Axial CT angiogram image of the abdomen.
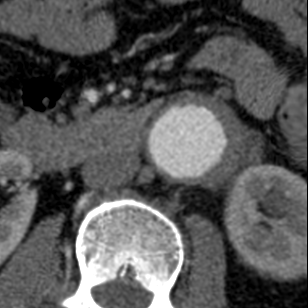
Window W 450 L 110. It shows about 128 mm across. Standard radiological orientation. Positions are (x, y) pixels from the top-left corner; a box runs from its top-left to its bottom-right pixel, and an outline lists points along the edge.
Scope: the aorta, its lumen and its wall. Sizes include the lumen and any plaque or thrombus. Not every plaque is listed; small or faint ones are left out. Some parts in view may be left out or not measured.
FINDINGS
Abdominal aorta outline (186, 97) (204, 97) (217, 102) (233, 117) (238, 127) (239, 152) (236, 162) (223, 178) (211, 185) (182, 186) (168, 180) (160, 172) (148, 147) (150, 131) (158, 115) (168, 105): aneurysmal, about 38 mm across. Lumen: (192, 150). Non-calcified plaque or thrombus: (227, 158), on the left side.
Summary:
Aneurysm of the abdominal aorta. Non-calcified plaque or thrombus.